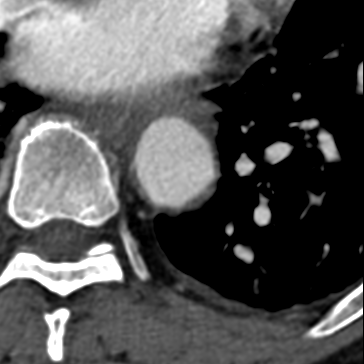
Axial CT angiogram image of the chest.
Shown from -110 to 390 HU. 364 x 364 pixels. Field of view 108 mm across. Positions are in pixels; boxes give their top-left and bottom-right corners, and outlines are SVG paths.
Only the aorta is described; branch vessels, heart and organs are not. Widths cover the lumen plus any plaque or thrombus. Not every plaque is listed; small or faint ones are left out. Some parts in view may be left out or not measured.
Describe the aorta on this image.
[{"segment": "descending aorta", "location": "outline M164 117L180 119L208 144L212 179L208 190L191 204H156L130 165L132 138L144 126Z", "finding": "no aneurysm, dissection or stenosis", "size": "28 x 23 mm", "non-calcified wall material": "(x=134, y=145), on the right anterior side"}]